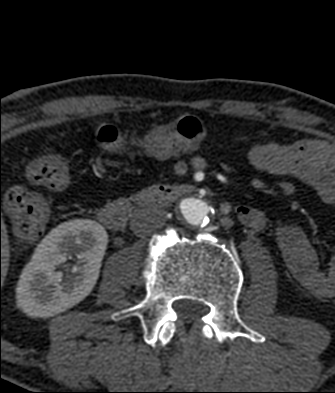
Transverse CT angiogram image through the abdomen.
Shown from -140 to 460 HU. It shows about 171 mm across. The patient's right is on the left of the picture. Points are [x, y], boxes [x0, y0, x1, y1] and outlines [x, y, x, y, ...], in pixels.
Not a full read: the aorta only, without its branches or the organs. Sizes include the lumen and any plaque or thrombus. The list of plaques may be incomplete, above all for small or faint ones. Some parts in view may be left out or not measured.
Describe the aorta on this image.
Abdominal aorta [181, 199, 210, 227]: not aneurysmal, dissected or narrowed, 17 x 14 mm. Patent lumen: [194, 210], near 300 HU. Calcified plaque: [206, 220], along the left posterior wall.